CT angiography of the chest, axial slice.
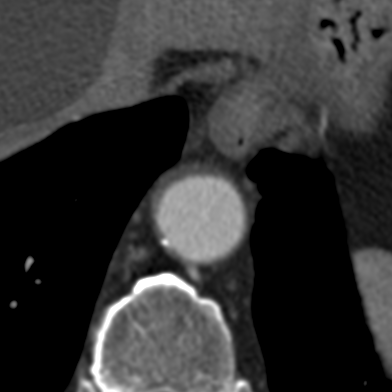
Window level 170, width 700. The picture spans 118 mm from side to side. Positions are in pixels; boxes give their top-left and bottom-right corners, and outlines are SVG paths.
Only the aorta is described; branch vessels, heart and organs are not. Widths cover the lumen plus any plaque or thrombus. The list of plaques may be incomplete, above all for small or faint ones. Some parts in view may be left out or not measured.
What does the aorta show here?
Descending aorta: x1=159 y1=178 x2=242 y2=259
- finding: no aneurysm, dissection or stenosis
- size: diameter about 25 mm
- wall calcification: (x=165, y=242), on the right posterior side